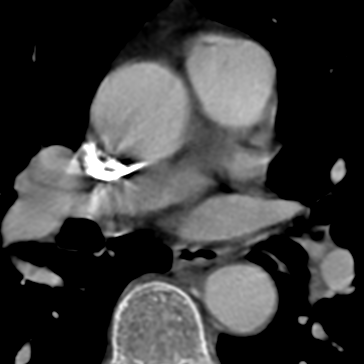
CT angiography of the chest, axial slice.
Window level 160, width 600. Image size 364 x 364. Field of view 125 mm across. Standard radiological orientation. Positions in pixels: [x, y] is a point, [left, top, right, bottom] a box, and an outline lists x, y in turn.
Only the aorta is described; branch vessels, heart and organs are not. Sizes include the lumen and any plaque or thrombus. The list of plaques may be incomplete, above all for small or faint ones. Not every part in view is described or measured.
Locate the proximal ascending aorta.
Outline [134, 63, 165, 66, 187, 90, 187, 126, 176, 149, 162, 159, 150, 159, 103, 136, 91, 120, 91, 106, 103, 80, 117, 68].
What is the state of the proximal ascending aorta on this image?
Not aneurysmal, dissected or narrowed.
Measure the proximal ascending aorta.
Measuring 34 by 32 mm.
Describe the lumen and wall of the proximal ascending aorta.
Contrast-filled lumen: about 230 HU.
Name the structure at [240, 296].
Contrast-filled lumen of the descending aorta.
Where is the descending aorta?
Outline [226, 265, 255, 265, 269, 277, 275, 289, 273, 311, 250, 332, 231, 330, 206, 307, 204, 283, 214, 271].
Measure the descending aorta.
25 x 23 mm.
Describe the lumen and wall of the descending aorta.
Contrast-filled lumen: near 240 HU.
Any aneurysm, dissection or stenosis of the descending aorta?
Not aneurysmal, dissected or narrowed.